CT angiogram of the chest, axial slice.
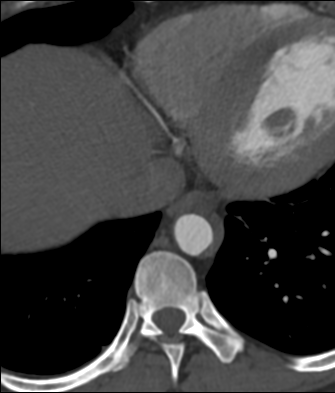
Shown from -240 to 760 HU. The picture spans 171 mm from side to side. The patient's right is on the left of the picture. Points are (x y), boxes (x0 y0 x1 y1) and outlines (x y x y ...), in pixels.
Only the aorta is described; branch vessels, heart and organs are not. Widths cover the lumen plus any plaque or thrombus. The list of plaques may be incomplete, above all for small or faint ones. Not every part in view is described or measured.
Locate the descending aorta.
Outline (195 206 210 208 218 215 222 224 222 237 218 246 203 256 185 252 179 246 174 235 174 226 177 220 186 210).
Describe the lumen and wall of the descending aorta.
Contrast-filled lumen: (193 234), along the right posterior wall, 65% of the cross-section. Wall thickening: (213 219), on the left anterior side, about 40 HU.
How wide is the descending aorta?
Diameter about 25 mm.
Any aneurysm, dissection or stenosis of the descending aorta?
Non-enhancing wall thickening beside the lumen.